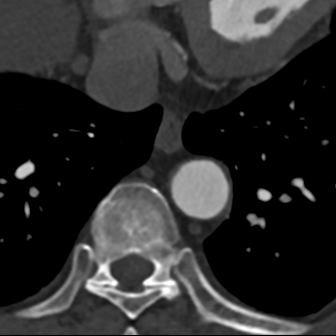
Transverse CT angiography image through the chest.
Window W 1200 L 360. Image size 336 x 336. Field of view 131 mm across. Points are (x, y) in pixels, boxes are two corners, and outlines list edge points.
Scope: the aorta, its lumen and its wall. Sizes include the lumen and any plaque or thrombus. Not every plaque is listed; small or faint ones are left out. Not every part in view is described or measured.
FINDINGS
Descending aorta (173, 160)-(227, 216): no aneurysm, dissection or stenosis, 22 x 21 mm.
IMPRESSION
No aneurysm, dissection or stenosis here.